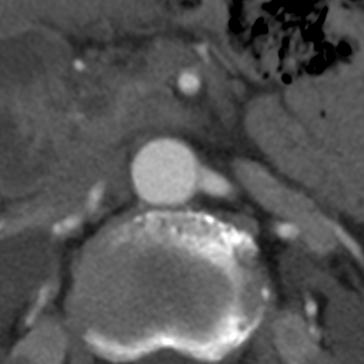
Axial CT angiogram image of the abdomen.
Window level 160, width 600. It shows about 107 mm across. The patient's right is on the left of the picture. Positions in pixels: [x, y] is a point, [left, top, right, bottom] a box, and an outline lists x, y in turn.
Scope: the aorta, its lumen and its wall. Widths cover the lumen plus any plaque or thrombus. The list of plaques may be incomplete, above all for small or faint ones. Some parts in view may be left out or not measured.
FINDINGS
Abdominal aorta outline [150, 142, 176, 142, 192, 154, 196, 179, 180, 202, 150, 202, 138, 192, 134, 163]: single lumen, without aneurysm or stenosis, 19 x 18 mm.
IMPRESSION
No aneurysm, dissection or stenosis here.